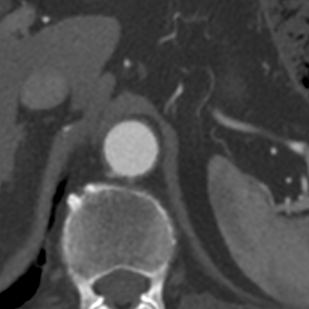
CT angiography of the aorta, axial slice.
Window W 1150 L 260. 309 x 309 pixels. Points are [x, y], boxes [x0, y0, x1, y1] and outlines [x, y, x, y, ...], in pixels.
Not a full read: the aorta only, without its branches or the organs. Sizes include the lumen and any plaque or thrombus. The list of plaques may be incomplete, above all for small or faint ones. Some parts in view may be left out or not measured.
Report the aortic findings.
Aorta [105, 123, 155, 175]: single lumen, without aneurysm or stenosis.